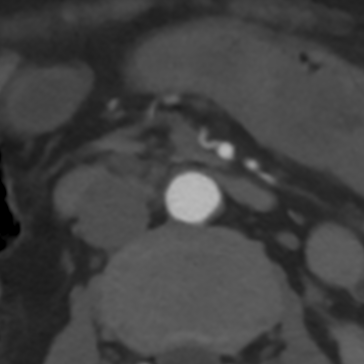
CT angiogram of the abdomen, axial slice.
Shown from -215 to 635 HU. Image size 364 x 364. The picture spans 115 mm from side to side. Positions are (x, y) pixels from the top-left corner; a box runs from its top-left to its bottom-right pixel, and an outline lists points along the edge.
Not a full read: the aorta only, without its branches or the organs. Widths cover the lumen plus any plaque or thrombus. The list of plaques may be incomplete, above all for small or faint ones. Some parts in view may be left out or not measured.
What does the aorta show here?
Abdominal aorta (168, 174)-(216, 220): not aneurysmal, dissected or narrowed, diameter about 15 mm.